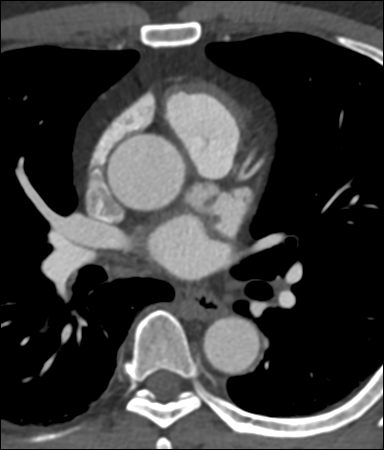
CT angiogram of the chest, axial slice.
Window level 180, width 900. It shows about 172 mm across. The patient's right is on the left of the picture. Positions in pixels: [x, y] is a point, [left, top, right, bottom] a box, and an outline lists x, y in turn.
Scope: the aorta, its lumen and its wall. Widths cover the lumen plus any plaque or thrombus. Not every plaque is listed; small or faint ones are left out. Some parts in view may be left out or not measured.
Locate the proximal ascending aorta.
[108, 135, 183, 209].
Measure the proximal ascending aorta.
Measuring 34 by 34 mm.
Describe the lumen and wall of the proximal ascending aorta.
Contrast-filled lumen: about 320 HU.
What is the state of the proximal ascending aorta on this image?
No aneurysm, dissection or stenosis.
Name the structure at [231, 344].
Contrast-filled lumen of the descending aorta.
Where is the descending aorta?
[204, 318, 258, 372].
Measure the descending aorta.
About 25 mm across.
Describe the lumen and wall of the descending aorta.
Contrast-filled lumen: about 310 HU.
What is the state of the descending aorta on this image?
No aneurysm, dissection or stenosis.